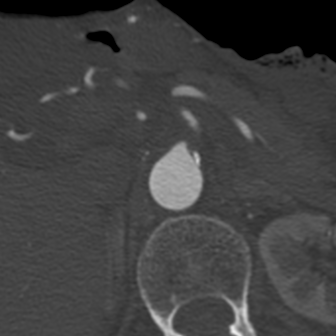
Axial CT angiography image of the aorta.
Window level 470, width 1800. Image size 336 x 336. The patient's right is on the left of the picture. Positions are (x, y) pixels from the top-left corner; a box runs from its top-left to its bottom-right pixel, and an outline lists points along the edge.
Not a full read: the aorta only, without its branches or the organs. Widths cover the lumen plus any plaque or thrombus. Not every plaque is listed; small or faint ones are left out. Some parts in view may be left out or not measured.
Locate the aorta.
(149, 140)-(203, 210).
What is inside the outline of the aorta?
Lumen: about 700 HU. Calcified plaque: (197, 160), on the left anterior side.
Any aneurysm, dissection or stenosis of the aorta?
No aneurysm, dissection or stenosis.